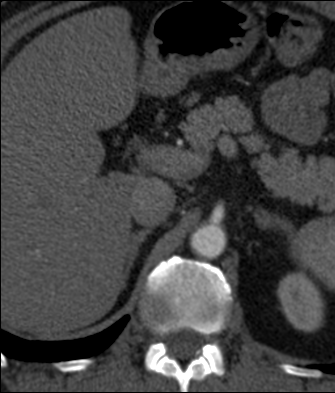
Axial CT angiogram image of the aorta.
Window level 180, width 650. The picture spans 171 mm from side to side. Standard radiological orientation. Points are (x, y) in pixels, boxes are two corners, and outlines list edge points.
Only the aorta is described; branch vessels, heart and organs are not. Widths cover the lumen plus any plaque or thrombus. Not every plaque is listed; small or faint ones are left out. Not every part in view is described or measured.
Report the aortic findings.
Aorta: outline (203, 223) (218, 224) (226, 234) (226, 247) (218, 257) (199, 258) (189, 248) (191, 233)
- finding: single lumen, without aneurysm or stenosis
- size: measuring 20 by 18 mm
- lumen: outline (212, 224) (223, 233) (223, 245) (214, 256) (207, 256) (194, 247) (193, 238) (199, 229), about 260 HU
- non-calcified plaque or thrombus: outline (190, 243) (204, 255) (203, 258) (199, 258) (191, 252), along the right posterior wall, about 80 HU